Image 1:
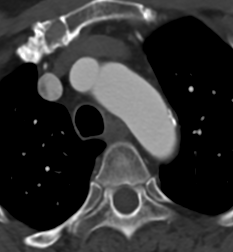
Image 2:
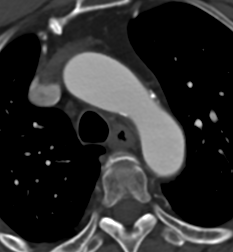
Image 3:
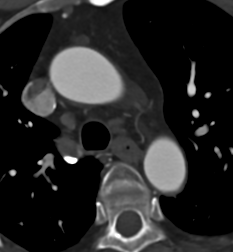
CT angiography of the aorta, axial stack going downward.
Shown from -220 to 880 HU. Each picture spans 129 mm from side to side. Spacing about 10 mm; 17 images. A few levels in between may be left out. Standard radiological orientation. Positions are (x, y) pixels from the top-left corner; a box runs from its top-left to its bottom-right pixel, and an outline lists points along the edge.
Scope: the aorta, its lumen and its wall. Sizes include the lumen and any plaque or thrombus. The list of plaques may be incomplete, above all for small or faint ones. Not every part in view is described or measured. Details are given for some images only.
Image 2. Aortic arch outline (82, 53) (96, 53) (115, 60) (135, 76) (144, 88) (151, 88) (157, 94) (159, 108) (175, 123) (183, 139) (182, 160) (175, 171) (159, 174) (148, 164) (144, 158) (139, 129) (129, 116) (96, 106) (68, 89) (64, 80) (65, 67): single lumen, without aneurysm or stenosis, seen along its length, about 27 mm in width. Calcified plaque: (152, 95).
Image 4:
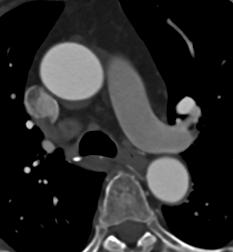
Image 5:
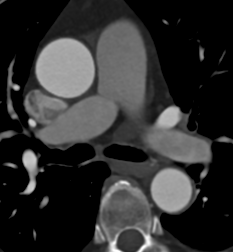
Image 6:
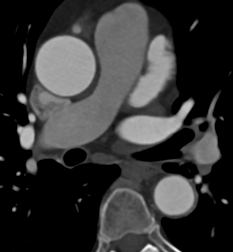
Image 4. Ascending aorta outline (62, 43) (75, 43) (83, 46) (97, 59) (102, 70) (102, 80) (97, 90) (90, 96) (65, 98) (54, 93) (43, 82) (41, 76) (43, 58) (53, 47): single lumen, without aneurysm or stenosis, diameter about 33 mm. Descending thoracic aorta outline (159, 159) (174, 159) (186, 171) (186, 190) (176, 200) (159, 198) (149, 187) (148, 168): no aneurysm, dissection or stenosis, about 22 mm wide, cut at a slant.
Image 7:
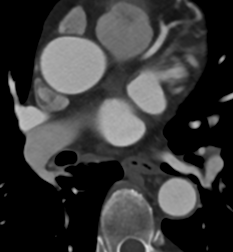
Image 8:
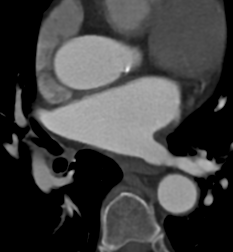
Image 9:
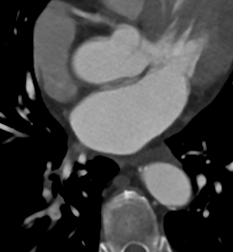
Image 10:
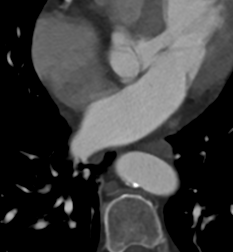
Image 7. Ascending aorta outline (60, 37) (77, 37) (89, 41) (102, 52) (104, 57) (103, 72) (86, 89) (78, 92) (59, 91) (43, 75) (41, 68) (42, 53) (52, 41): no aneurysm, dissection or stenosis, about 31 mm wide, cut at a slant. Descending thoracic aorta outline (171, 179) (182, 179) (193, 189) (194, 204) (184, 214) (170, 214) (160, 205) (160, 189): single lumen, without aneurysm or stenosis, about 20 mm across.
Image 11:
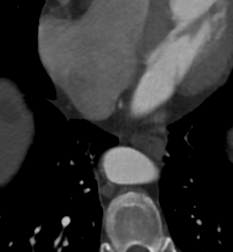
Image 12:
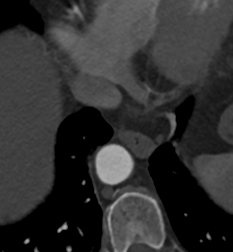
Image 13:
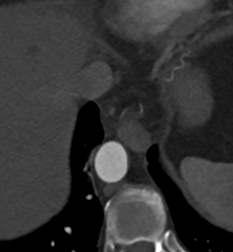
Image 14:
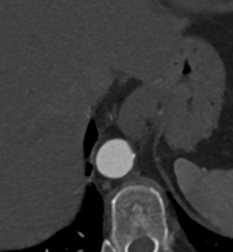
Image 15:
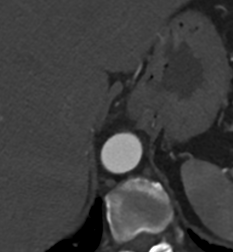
Image 12. Descending thoracic aorta outline (108, 145) (117, 145) (123, 148) (131, 160) (129, 173) (122, 180) (114, 183) (103, 181) (97, 171) (97, 155): not aneurysmal, dissected or narrowed, diameter about 20 mm.
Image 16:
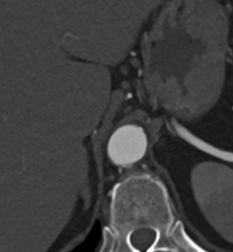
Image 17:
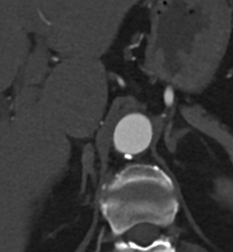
Image 17. Aorta outline (132, 114) (142, 115) (148, 120) (151, 127) (151, 138) (139, 155) (124, 159) (116, 148) (114, 134) (119, 122) (124, 117): single lumen, without aneurysm or stenosis, about 20 mm wide, cut at a slant. Calcified plaque: (128, 156), along the posterior wall.
IMPRESSION
No aneurysm, dissection or stenosis on these images. Atherosclerosis, with calcified plaque and non-calcified plaque or thrombus.